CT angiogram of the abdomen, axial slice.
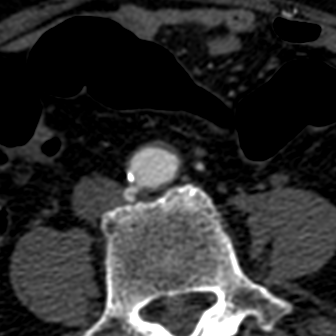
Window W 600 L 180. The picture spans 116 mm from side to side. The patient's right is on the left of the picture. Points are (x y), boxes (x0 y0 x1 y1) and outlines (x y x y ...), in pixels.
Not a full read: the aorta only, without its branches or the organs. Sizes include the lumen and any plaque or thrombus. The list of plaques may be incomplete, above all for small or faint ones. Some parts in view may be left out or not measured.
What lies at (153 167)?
Contrast-filled lumen of the abdominal aorta.
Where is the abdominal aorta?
(127 149 176 185).
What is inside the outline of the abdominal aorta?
Contrast-filled lumen: about 280 HU. Calcified plaque: (130 177), on the right posterior side.
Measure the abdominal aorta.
About 13 mm wide, cut at a slant.
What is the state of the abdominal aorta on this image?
No aneurysm, dissection or stenosis.